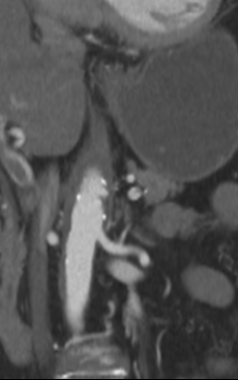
CT angiogram of the abdomen, coronal view.
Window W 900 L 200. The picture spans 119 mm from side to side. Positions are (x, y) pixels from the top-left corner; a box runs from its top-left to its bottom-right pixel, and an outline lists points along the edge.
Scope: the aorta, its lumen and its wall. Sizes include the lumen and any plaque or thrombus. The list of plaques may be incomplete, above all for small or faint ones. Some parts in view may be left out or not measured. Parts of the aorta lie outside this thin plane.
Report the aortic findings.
[{"segment": "abdominal aorta", "location": "outline (82, 160) (101, 160) (99, 166) (110, 169) (97, 173) (109, 185) (101, 203) (106, 214) (90, 271) (90, 301) (81, 312) (85, 321) (73, 326) (59, 296) (59, 280) (67, 239) (65, 193) (76, 186) (72, 181) (83, 171) (76, 166)", "finding": "no aneurysm, dissection or stenosis", "size": "up to about 19 mm wide on this picture", "lumen": "outline (93, 170) (107, 192) (93, 201) (102, 209) (102, 239) (97, 239) (94, 244) (84, 243) (86, 248) (93, 249) (90, 279) (79, 325) (73, 326) (66, 309) (66, 266) (69, 264) (66, 243) (74, 205) (82, 198) (80, 188), about 400 HU", "non-calcified plaque or thrombus": "outline (63, 269) (65, 270) (65, 304) (61, 301) (63, 298) (59, 296) (60, 271); outline (67, 196) (74, 198) (75, 202) (70, 215) (70, 229) (65, 235) (64, 225) (66, 223) (63, 210) (67, 204); outline (82, 160) (100, 160) (99, 166) (102, 170) (100, 172) (94, 169) (89, 171) (82, 178) (79, 191) (71, 192) (71, 188) (76, 186) (74, 180) (83, 171) (77, 167)"}]